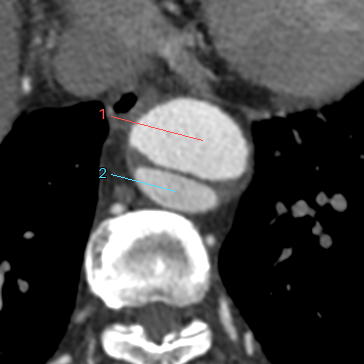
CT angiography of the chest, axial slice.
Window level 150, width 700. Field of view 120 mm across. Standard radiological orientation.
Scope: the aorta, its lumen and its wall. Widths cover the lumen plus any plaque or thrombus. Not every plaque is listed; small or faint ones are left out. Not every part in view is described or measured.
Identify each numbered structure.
1. False lumen of the descending aorta.
2. True lumen of the descending aorta.
Dissection of the descending aorta.